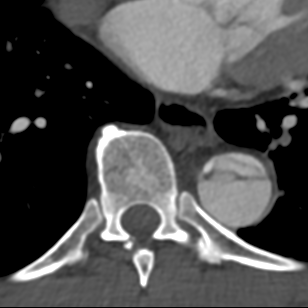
CT angiogram of the chest, axial slice.
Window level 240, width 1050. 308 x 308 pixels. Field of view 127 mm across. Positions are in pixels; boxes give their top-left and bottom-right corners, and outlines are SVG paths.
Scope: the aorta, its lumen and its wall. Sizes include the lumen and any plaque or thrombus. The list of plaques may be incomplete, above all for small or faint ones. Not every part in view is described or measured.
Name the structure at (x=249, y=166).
True lumen of the descending aorta.
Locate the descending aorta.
x1=199 y1=154 x2=271 y2=226.
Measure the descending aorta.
31 x 30 mm.
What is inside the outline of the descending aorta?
True lumen: (x=249, y=166), along the anterior wall. False lumen: outline M217 170L222 174L224 170H230L234 180H269V198L253 221L238 226L220 224L205 211L200 200L199 183L200 180H210Z, along the posterior wall, near 350 HU.
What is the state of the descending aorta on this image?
Dissection.